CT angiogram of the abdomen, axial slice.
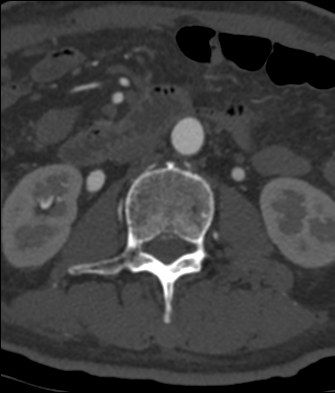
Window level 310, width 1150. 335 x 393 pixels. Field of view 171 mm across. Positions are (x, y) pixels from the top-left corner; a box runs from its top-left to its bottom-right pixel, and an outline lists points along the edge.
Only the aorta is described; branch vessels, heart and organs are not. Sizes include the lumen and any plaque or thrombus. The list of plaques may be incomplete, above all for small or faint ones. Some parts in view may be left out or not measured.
FINDINGS
Abdominal aorta outline (185, 118) (195, 119) (202, 127) (202, 143) (191, 154) (179, 152) (172, 142) (174, 127): no aneurysm, dissection or stenosis, measuring 19 by 16 mm.
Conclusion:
No aneurysm, dissection or stenosis here.